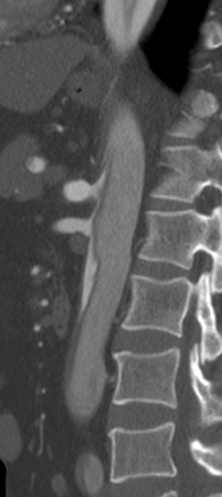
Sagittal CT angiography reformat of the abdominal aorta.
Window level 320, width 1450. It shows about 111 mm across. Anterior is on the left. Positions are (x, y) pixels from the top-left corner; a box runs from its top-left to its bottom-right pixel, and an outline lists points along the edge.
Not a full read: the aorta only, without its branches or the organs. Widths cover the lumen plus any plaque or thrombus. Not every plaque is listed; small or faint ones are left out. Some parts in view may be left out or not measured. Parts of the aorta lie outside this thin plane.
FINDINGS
Descending aorta (103, 0)-(155, 54): dissected, though this cut is not the best view of it, cut off-center by this plane. True lumen: (127, 3). False lumen: (124, 35), near 450 HU.
Abdominal aorta outline (119, 105) (129, 106) (143, 141) (142, 192) (129, 270) (102, 347) (106, 377) (102, 394) (90, 416) (80, 418) (72, 412) (65, 390) (73, 332) (81, 326) (77, 322) (89, 237) (80, 229) (95, 208) (87, 189) (102, 169): dissection, with two lumens, greatest width here about 24 mm. True lumen: outline (70, 401) (97, 401) (98, 404) (90, 416) (80, 418) (72, 412); outline (95, 207) (99, 210) (92, 220) (94, 227) (92, 233) (96, 245) (94, 256) (98, 260) (99, 269) (97, 270) (100, 273) (93, 287) (93, 299) (87, 301) (85, 310) (80, 314) (89, 240) (89, 237) (80, 232) (80, 229) (83, 220) (91, 216); outline (106, 164) (110, 170) (104, 180) (101, 200) (97, 203) (91, 194) (87, 195) (87, 189) (89, 184) (91, 185) (99, 178). False lumen: (116, 234), near 280 HU. Non-calcified plaque or thrombus: (71, 360).
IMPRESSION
Dissection of the abdominal aorta. Dissection of the descending aorta is only partly shown here.